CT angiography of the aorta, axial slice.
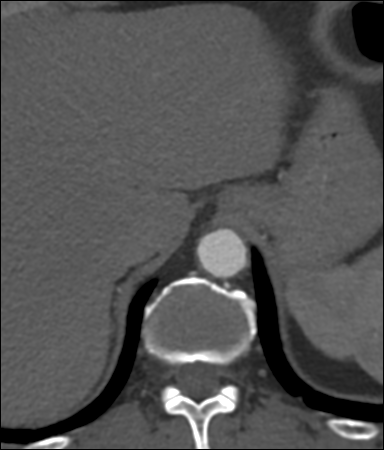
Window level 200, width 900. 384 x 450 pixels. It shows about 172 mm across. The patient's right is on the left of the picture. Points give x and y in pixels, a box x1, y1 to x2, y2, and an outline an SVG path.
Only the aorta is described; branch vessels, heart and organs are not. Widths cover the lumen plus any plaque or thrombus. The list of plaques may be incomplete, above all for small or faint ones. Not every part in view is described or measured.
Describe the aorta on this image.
Aorta x1=198 y1=230 x2=245 y2=276: single lumen, without aneurysm or stenosis, 22 x 21 mm. Patent lumen: about 340 HU.